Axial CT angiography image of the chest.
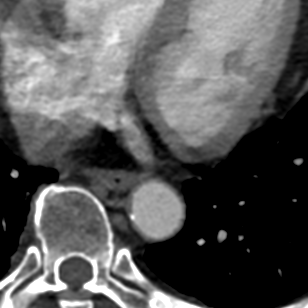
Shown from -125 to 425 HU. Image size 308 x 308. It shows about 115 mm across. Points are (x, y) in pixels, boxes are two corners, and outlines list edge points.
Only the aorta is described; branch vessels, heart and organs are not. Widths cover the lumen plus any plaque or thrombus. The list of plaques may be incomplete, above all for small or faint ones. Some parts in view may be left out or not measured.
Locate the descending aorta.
Outline (144, 185) (161, 185) (179, 203) (179, 218) (175, 227) (162, 236) (152, 236) (130, 221) (135, 194).
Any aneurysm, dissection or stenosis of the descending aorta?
No aneurysm, dissection or stenosis.
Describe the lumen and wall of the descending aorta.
Lumen: near 230 HU. Calcified plaque: (133, 217), along the right wall.
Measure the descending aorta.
Measuring 20 by 18 mm.